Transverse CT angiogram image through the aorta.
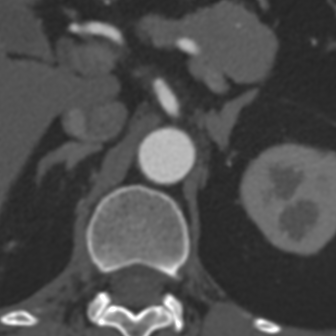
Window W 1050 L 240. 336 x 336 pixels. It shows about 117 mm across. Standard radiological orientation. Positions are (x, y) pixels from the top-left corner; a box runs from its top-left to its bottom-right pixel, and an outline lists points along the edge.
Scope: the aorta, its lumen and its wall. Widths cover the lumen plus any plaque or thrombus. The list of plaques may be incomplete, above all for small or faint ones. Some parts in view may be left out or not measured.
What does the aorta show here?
Aorta (139, 130)-(195, 182): not aneurysmal, dissected or narrowed, measuring 20 by 18 mm. Contrast-filled lumen: about 470 HU.